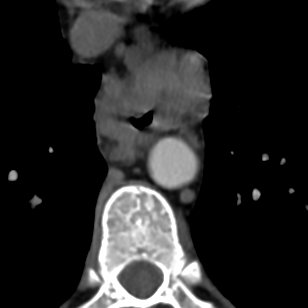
Axial CT angiography image of the chest.
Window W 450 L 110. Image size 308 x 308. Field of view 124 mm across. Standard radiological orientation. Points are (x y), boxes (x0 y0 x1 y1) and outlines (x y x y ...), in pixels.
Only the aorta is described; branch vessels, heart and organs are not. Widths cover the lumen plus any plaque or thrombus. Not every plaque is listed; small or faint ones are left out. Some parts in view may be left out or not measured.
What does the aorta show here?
Descending aorta outline (164 140 179 141 193 155 195 169 188 180 176 185 164 185 154 178 153 153 156 146): no aneurysm, dissection or stenosis, 19 x 17 mm. Contrast-filled lumen: about 180 HU.